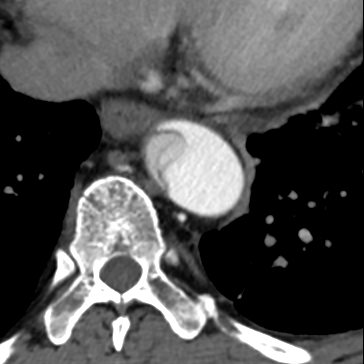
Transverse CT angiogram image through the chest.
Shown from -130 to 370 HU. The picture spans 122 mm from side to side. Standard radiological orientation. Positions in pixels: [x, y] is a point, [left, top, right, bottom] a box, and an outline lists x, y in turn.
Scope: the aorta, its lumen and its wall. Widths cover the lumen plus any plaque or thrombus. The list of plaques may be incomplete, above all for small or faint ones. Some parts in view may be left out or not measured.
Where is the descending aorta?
[146, 120, 251, 217].
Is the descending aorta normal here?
Dissection.
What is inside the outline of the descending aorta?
True lumen: outline [160, 134, 177, 134, 183, 140, 183, 156, 170, 169, 152, 173, 146, 148, 150, 140], on the right anterior side. False lumen: [208, 179], near 320 HU. Non-calcified wall material: [247, 189], on the left side.
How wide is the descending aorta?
About 27 mm wide, cut at a slant.